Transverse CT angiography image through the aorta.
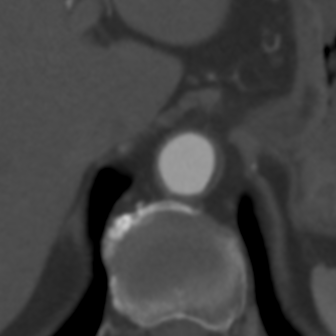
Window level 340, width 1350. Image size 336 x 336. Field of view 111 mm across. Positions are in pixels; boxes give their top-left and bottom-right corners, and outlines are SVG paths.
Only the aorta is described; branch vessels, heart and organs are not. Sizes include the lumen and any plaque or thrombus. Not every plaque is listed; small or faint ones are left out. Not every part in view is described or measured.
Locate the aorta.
Outline M179 134H204L221 146L225 171L212 188L198 194H176L165 185L159 173V154L163 146Z.
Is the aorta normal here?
No aneurysm, dissection or stenosis.
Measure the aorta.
About 21 mm across.
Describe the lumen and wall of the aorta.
Patent lumen: about 470 HU. Non-calcified wall material: outline M215 144L221 146L225 155V171L209 188L216 165Z, along the left wall, near 30 HU.